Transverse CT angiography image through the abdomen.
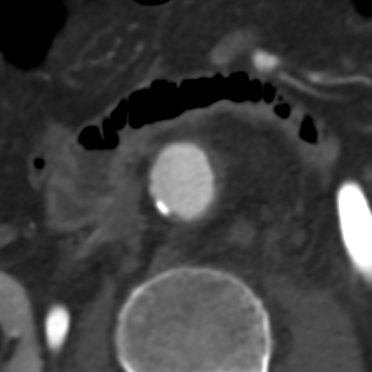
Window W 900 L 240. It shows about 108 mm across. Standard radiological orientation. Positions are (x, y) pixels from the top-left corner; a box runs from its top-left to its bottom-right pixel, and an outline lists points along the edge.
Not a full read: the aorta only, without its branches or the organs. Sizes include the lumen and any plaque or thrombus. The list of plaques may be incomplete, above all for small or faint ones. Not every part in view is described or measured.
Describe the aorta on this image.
Abdominal aorta outline (176, 140) (202, 142) (216, 156) (223, 172) (220, 201) (209, 212) (192, 219) (165, 217) (155, 207) (150, 193) (152, 166) (159, 152): single lumen, without aneurysm or stenosis, about 23 mm across. Lumen: outline (193, 146) (202, 149) (207, 157) (214, 175) (214, 197) (202, 214) (183, 219) (163, 201) (155, 201) (150, 193) (150, 172) (157, 159) (176, 167) (175, 153), about 390 HU. Non-calcified wall material: outline (210, 152) (223, 172) (223, 193) (219, 197) (215, 196) (215, 175) (208, 161), on the left side, about 60 HU. Wall calcification: (161, 206), on the right posterior side.